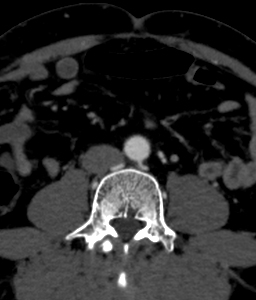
CT angiography of the abdomen, axial slice.
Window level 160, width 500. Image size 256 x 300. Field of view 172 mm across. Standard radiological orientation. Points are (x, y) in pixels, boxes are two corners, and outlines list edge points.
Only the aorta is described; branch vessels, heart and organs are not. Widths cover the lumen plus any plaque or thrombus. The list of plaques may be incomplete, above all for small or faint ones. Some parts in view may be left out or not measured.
Findings:
Abdominal aorta (126, 138)-(147, 159): unremarkable, diameter about 15 mm.
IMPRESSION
Normal aorta here.